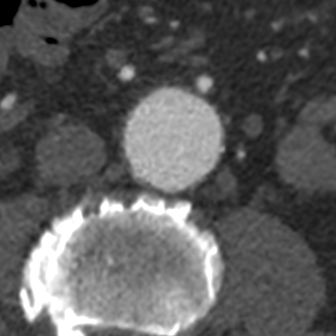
Transverse CT angiogram image through the abdomen.
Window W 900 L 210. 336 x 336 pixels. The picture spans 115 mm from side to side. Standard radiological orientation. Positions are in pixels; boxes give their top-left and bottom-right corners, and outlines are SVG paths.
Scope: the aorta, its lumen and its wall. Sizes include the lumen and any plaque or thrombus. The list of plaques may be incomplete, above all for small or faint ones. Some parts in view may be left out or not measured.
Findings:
Abdominal aorta x1=125 y1=89 x2=222 y2=191: aneurysmal dilatation, about 34 mm across.
Conclusion:
Aneurysm of the abdominal aorta.